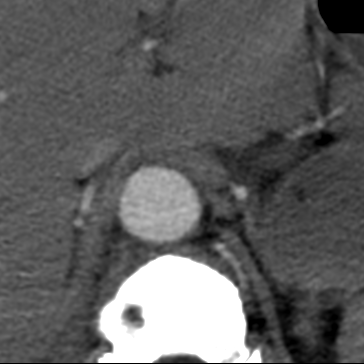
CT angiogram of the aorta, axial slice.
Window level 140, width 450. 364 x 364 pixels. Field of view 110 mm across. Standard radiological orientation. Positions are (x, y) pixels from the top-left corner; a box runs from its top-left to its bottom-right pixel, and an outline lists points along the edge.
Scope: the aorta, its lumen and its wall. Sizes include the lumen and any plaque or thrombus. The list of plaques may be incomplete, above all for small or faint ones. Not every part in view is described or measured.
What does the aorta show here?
Aorta: (119, 167)-(199, 241)
- finding: single lumen, without aneurysm or stenosis
- size: 25 x 23 mm